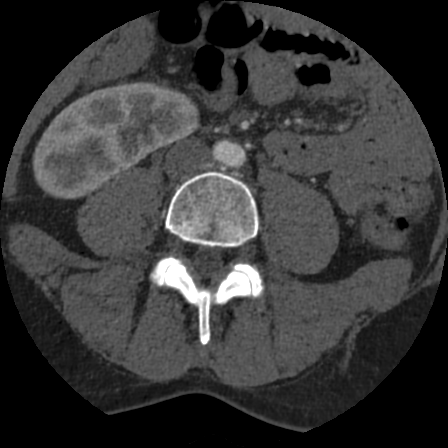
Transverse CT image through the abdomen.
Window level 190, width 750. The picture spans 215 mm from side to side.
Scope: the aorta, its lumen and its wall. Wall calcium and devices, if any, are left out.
The image passes through the abdominal aorta near its bifurcation.
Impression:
Contrast-enhanced, arterial phase. Normal aorta.